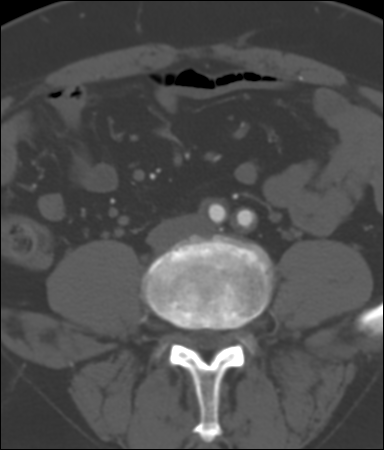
Transverse CT angiogram image through the lower abdomen.
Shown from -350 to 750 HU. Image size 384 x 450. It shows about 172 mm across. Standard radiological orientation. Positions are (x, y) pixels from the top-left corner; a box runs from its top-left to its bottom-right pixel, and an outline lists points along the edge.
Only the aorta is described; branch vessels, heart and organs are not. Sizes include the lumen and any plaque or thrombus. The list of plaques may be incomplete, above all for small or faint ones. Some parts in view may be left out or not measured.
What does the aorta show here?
[{"segment": "right iliac artery", "location": "(216, 211)", "finding": "no dissection or stenosis seen"}]